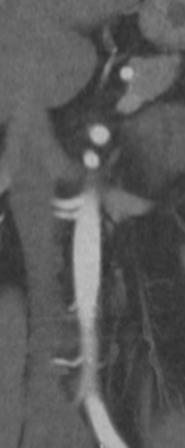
Coronal CT angiogram reformat of the abdominal aorta.
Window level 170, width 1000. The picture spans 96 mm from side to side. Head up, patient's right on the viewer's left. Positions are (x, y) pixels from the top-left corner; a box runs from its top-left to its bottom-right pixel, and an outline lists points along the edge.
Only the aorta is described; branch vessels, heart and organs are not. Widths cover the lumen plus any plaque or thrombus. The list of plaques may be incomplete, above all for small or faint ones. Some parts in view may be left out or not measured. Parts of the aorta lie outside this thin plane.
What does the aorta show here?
Abdominal aorta: (71, 194)-(101, 352)
- finding: no aneurysm, dissection or stenosis
- size: only partly in this plane
- non-calcified wall material: (95, 330); (98, 299)